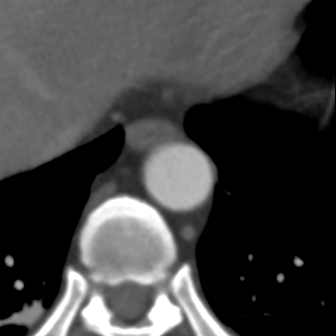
CT angiogram of the chest, axial slice.
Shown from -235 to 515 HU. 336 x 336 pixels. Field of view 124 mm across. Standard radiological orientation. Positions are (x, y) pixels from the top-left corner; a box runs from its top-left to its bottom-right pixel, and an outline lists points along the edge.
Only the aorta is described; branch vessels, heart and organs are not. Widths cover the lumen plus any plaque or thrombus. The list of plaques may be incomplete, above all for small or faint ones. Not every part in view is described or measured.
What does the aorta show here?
[{"segment": "descending thoracic aorta", "location": "(147, 145)-(210, 208)", "finding": "unremarkable", "size": "measuring 24 by 23 mm", "lumen": "about 290 HU"}]